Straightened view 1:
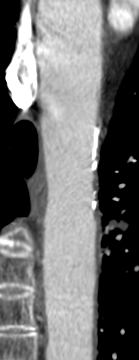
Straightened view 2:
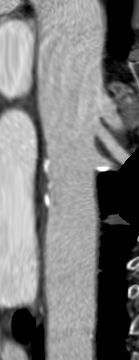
CT angiography: the aorta straightened along its center line, two perpendicular views.
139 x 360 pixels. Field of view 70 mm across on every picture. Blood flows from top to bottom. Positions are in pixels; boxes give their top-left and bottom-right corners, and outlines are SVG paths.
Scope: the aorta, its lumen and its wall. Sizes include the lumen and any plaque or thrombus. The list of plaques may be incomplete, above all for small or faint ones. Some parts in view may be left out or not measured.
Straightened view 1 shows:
Aorta from the ascending part to the descending thoracic part x1=32 y1=0 x2=102 y2=359: no aneurysm, dissection or stenosis, up to about 33 mm wide on this picture. Calcified plaque: (x=94, y=165); (x=94, y=204).
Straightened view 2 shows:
Aorta from the ascending part to the descending thoracic part x1=30 y1=0 x2=112 y2=359: single lumen, without aneurysm or stenosis, up to about 32 mm wide on this picture. Calcified plaque: (x=46, y=166); (x=47, y=200); (x=101, y=168).
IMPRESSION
No aneurysm, dissection or stenosis here. Atherosclerosis, with calcified plaque.